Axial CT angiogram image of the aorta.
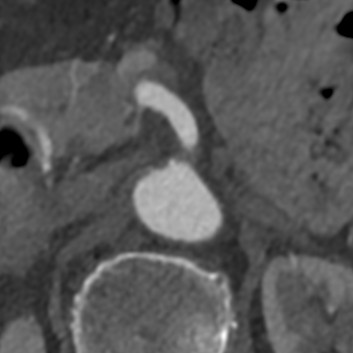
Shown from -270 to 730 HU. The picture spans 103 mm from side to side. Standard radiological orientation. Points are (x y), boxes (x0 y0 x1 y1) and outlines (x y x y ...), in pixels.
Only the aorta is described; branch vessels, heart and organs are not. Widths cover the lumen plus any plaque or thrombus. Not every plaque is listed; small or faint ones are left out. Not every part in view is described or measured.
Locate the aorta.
(133 162 219 242).
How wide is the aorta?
Short axis about 21 mm (oblique cut).
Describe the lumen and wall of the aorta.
Patent lumen: near 410 HU.
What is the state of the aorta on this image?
Single lumen, without aneurysm or stenosis.